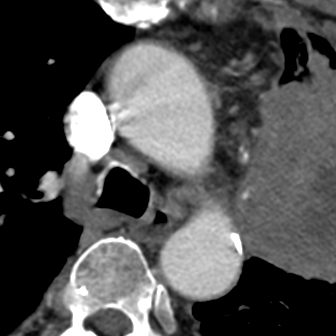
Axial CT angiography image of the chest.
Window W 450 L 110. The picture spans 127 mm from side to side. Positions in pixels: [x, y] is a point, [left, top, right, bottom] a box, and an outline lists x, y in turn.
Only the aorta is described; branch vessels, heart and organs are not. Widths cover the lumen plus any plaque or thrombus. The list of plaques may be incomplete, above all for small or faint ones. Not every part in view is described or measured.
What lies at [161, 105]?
Lumen of the ascending aorta.
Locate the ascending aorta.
[109, 45, 211, 172].
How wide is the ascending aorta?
Short axis about 35 mm (oblique cut).
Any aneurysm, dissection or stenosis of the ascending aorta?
Slightly wide (borderline), with no dissection or stenosis.
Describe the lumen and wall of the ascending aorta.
Lumen: about 220 HU.
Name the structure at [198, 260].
Lumen of the descending aorta.
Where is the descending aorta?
[162, 210, 243, 296].
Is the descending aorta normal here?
Wider than usual; no dissection or stenosis.
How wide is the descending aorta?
34 x 28 mm.
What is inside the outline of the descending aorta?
Lumen: about 220 HU. Wall calcification: [237, 242], on the left side.